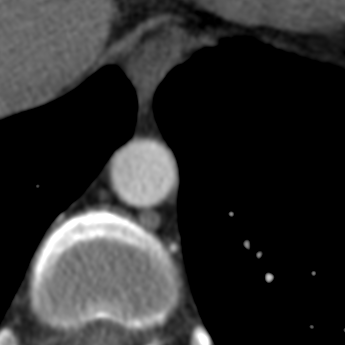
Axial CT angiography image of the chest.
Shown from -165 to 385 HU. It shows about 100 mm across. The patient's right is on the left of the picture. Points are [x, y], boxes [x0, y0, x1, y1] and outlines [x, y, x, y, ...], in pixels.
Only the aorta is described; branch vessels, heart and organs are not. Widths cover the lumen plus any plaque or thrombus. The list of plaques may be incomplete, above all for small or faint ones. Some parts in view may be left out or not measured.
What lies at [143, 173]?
Patent lumen of the descending aorta.
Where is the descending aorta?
Outline [141, 140, 160, 145, 174, 166, 174, 182, 152, 204, 132, 204, 122, 197, 113, 181, 115, 157].
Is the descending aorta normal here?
Normal.
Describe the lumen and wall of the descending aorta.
Patent lumen: near 220 HU.
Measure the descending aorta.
Diameter about 18 mm.